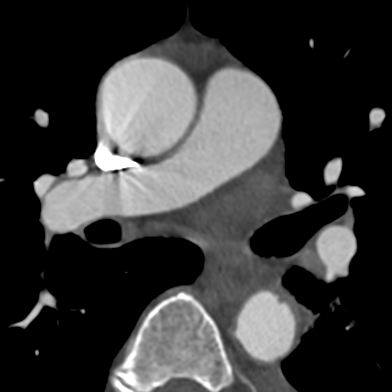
Axial CT angiography image of the chest.
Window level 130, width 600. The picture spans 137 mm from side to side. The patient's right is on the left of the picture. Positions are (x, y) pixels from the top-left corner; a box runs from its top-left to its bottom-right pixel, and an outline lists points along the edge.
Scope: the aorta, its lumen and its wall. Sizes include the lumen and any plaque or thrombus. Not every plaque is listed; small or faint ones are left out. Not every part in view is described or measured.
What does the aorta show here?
Proximal ascending aorta (180, 91): no dissection or stenosis seen.
Descending thoracic aorta outline (259, 291) (284, 294) (301, 316) (301, 331) (295, 347) (283, 359) (273, 363) (248, 359) (236, 347) (232, 337) (232, 322) (238, 306): not aneurysmal, dissected or narrowed, 26 x 24 mm. Patent lumen: outline (259, 291) (276, 294) (279, 302) (289, 306) (295, 320) (289, 349) (273, 361) (252, 357) (236, 337) (238, 314) (248, 298).